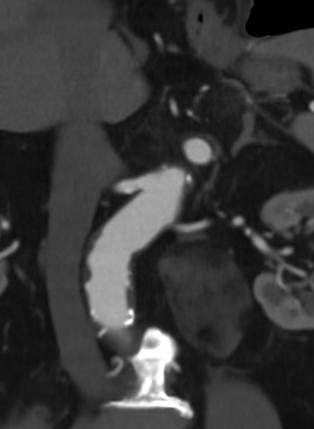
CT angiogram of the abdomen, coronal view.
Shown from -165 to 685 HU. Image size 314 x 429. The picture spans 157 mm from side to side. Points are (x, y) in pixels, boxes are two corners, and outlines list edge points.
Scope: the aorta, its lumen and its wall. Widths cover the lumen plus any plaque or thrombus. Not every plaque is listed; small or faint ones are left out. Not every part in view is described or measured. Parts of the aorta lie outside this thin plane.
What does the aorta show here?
Abdominal aorta outline (161, 165) (190, 174) (190, 187) (181, 195) (175, 222) (130, 257) (134, 313) (128, 329) (136, 340) (112, 342) (97, 334) (90, 315) (83, 280) (86, 252) (93, 235) (140, 193) (136, 191) (138, 178) (156, 172): single lumen, without dissection or stenosis; this cut does not show the true width, only partly in this plane. Non-calcified wall material: (86, 271); outline (129, 287) (132, 288) (133, 303) (131, 306) (128, 305) (127, 298); (186, 188). Calcified plaque: (129, 321).